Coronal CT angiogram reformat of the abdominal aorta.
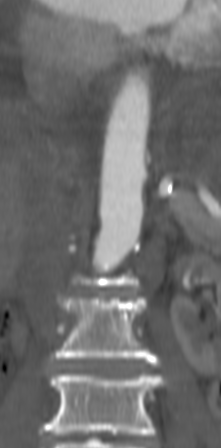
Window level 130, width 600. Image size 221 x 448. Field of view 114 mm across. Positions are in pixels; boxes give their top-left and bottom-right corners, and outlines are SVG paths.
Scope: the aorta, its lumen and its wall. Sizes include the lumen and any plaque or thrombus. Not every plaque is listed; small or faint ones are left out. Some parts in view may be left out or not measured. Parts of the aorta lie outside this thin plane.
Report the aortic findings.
Aorta from the diaphragm to the abdominal part: x1=94 y1=77 x2=148 y2=270
- finding: single lumen, without aneurysm or stenosis
- size: greatest width here about 22 mm